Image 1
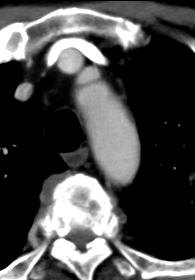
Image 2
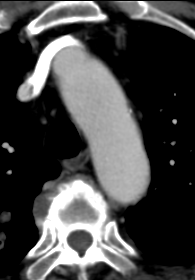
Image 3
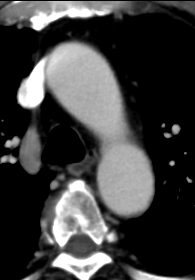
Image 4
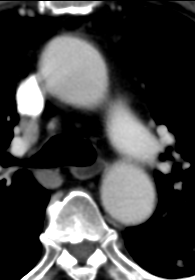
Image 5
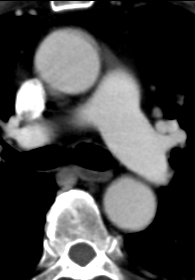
CT angiography of the aorta, axial stack going downward.
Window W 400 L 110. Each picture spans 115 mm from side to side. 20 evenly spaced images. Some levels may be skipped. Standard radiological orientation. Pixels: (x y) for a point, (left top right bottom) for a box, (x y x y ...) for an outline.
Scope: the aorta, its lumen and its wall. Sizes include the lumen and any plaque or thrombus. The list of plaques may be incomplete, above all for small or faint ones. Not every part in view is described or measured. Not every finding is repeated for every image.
Image 5. Ascending aorta outline (58 31 79 33 96 52 98 61 96 77 82 91 66 92 53 87 40 74 37 68 36 55 40 46 50 35): no dissection or stenosis seen; the true width is hard to judge on this cut, short axis about 34 mm (oblique cut). Descending thoracic aorta outline (122 179 131 179 143 184 154 198 153 215 142 228 137 230 124 231 117 228 107 218 105 213 107 191 113 184): single lumen, without aneurysm or stenosis, diameter about 30 mm.
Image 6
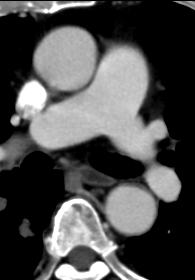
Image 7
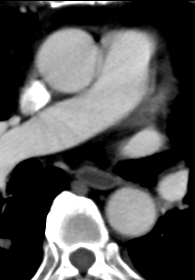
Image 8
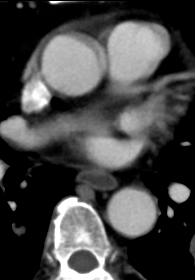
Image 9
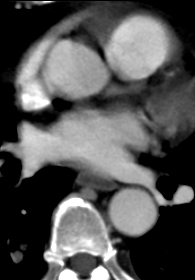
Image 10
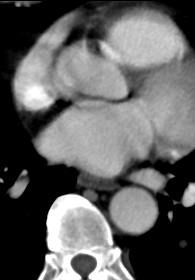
Image 8. Descending thoracic aorta outline (127 186 137 186 148 190 154 196 157 206 155 221 146 230 136 235 121 233 113 225 108 214 109 205 114 196): single lumen, without aneurysm or stenosis, about 29 mm across. Non-calcified plaque or thrombus: (147 192), on the left anterior side.
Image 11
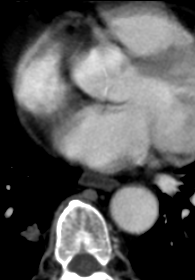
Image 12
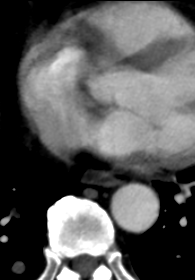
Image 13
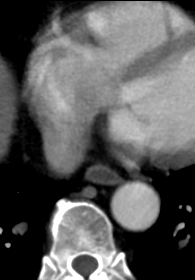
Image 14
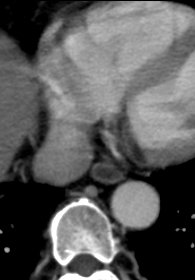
Image 11. Descending thoracic aorta outline (130 186 145 188 154 198 156 204 156 215 153 221 141 231 126 229 116 221 113 214 113 200 116 195 124 188): no aneurysm, dissection or stenosis, about 27 mm across.
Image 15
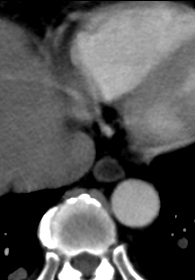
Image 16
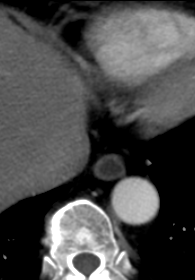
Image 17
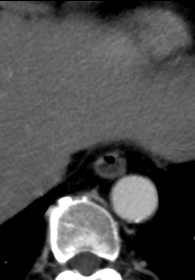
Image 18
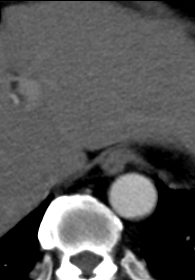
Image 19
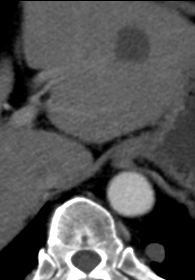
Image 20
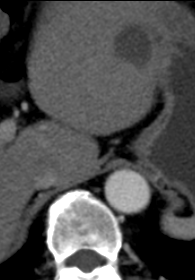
Image 20. Aorta outline (120 171 134 172 146 183 147 200 134 211 123 211 115 207 107 198 107 182 116 172): single lumen, without aneurysm or stenosis, measuring 26 by 24 mm.
Conclusion:
Borderline calibre of the ascending aorta, seen from images 4 to 6. No dissection or stenosis on these images. Atherosclerosis, with non-calcified plaque or thrombus.